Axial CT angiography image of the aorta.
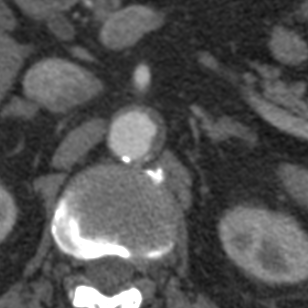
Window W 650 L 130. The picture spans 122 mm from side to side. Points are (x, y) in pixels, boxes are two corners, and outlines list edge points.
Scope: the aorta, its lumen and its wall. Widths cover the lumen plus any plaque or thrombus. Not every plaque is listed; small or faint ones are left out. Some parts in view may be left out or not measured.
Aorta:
Aorta (109, 108)-(162, 161): not aneurysmal, dissected or narrowed, about 21 mm across. Contrast-filled lumen: outline (133, 110) (146, 113) (155, 125) (150, 148) (142, 152) (140, 161) (133, 160) (124, 151) (116, 153) (109, 146) (112, 122) (119, 115). Non-calcified plaque or thrombus: outline (147, 110) (162, 125) (162, 139) (155, 150) (150, 149) (156, 125), on the left side, near 40 HU.
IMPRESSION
No aneurysm, dissection or stenosis here. Non-calcified plaque or thrombus.